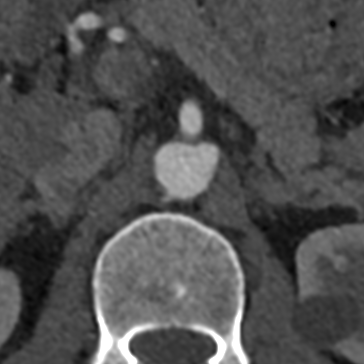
Transverse CT angiography image through the aorta.
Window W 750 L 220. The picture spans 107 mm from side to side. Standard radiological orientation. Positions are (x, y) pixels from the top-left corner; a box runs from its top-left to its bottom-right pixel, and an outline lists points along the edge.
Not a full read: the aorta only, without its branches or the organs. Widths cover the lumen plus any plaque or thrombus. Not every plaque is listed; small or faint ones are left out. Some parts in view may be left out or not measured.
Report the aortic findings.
[{"segment": "aorta", "location": "outline (165, 144) (212, 144) (216, 148) (216, 163) (202, 191) (190, 198) (173, 198) (167, 192) (156, 177) (156, 153)", "finding": "normal", "size": "measuring 19 by 16 mm"}]